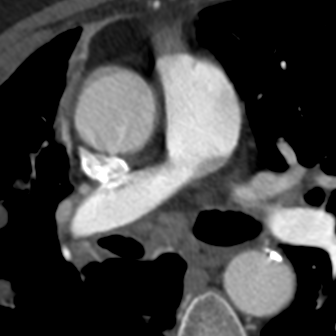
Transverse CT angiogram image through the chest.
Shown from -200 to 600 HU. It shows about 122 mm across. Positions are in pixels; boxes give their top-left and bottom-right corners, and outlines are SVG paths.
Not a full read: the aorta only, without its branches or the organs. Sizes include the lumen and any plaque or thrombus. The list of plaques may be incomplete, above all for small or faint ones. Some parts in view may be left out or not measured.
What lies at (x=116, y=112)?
Contrast-filled lumen of the ascending aorta.
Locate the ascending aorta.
Outline M100 69H120L136 74L153 95L151 133L143 145L132 152H100L76 129L78 97L86 81Z.
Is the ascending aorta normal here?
Single lumen, without aneurysm or stenosis.
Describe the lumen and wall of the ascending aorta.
Contrast-filled lumen: about 320 HU.
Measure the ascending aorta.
Measuring 32 by 29 mm.
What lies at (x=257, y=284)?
Contrast-filled lumen of the descending thoracic aorta.
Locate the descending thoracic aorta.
Outline M253 247H268L276 251L292 274L290 297L276 312L262 316L240 310L223 285V275L231 260Z.
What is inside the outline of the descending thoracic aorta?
Contrast-filled lumen: near 330 HU. Wall calcification: (x=274, y=255), on the left anterior side.
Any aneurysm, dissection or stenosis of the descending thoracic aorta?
No aneurysm, dissection or stenosis.
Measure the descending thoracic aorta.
About 25 mm across.